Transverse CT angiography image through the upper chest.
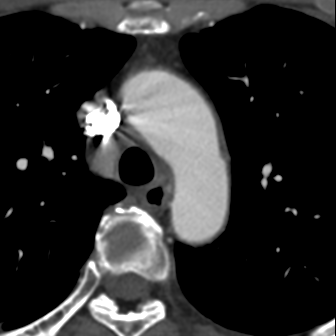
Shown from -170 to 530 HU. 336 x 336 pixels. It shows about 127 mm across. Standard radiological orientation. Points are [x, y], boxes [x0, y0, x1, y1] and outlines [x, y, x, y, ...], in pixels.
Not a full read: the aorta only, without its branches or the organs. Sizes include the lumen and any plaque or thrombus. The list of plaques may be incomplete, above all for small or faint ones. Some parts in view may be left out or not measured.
Findings:
Aortic arch [133, 72, 225, 239]: no aneurysm, dissection or stenosis, cut lengthwise, about 25 mm wide.
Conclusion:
No aneurysm, dissection or stenosis here.